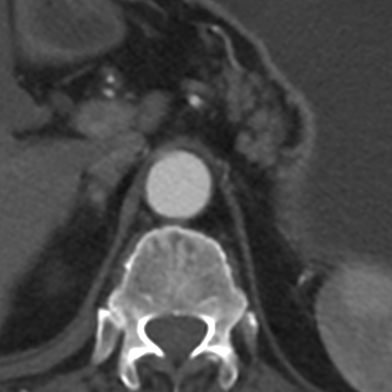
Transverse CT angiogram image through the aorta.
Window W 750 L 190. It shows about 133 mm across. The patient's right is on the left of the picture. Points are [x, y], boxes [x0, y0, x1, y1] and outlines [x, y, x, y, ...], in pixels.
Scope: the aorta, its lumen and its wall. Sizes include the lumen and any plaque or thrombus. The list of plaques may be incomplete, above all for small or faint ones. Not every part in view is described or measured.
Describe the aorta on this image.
Aorta outline [174, 150, 193, 154, 210, 175, 208, 200, 190, 216, 163, 216, 147, 202, 145, 181, 151, 167, 164, 152]: not aneurysmal, dissected or narrowed, measuring 23 by 22 mm.